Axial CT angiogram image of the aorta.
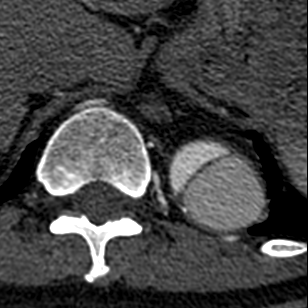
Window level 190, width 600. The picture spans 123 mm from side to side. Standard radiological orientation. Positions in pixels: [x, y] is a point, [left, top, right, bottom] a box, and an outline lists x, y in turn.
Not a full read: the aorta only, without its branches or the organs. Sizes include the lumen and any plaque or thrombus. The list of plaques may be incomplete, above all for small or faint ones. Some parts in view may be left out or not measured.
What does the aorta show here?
[{"segment": "aorta", "location": "[167, 137, 267, 231]", "finding": "aneurysm with dissection", "size": "measuring 44 by 34 mm", "true lumen": "outline [197, 140, 206, 144, 215, 142, 223, 149, 216, 158, 203, 163, 185, 184, 174, 190, 169, 178, 172, 160, 178, 150], on the right anterior side", "false lumen": "outline [226, 149, 228, 153, 224, 157, 234, 156, 249, 168, 245, 171, 255, 177, 264, 204, 250, 223, 225, 230, 213, 228, 193, 218, 192, 212, 185, 209, 184, 191, 206, 167, 218, 162], on the left posterior side, near 180 HU", "non-calcified wall material": "[178, 199], on the right side; outline [230, 147, 241, 152, 262, 173, 267, 184, 266, 200, 253, 171, 241, 159, 228, 154], along the left wall"}]